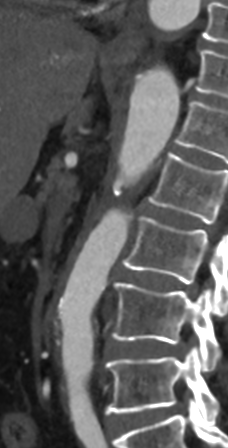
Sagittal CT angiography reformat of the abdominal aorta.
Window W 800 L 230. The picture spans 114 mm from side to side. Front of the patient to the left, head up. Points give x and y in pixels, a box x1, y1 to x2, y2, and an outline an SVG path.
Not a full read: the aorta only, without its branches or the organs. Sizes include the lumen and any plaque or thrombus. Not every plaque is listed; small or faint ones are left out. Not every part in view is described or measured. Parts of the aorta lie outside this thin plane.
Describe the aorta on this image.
Descending thoracic aorta x1=128 y1=0 x2=199 y2=40: single lumen, without aneurysm or stenosis, only partly in this plane. Patent lumen: outline M149 0H199V9L195 18L186 25L166 30L156 25L151 19Z, about 370 HU. Non-calcified plaque or thrombus: outline M141 0H148L150 19L161 29L173 31L190 22L193 23V26L176 39H155L139 18L131 16V10Z, about 50 HU.
Aorta from the diaphragm to the abdominal part x1=52 y1=68 x2=179 y2=403: no dissection or stenosis seen; the true width is hard to judge on this cut, up to about 24 mm wide on this picture. Patent lumen: (x=94, y=265); (x=153, y=112). Non-calcified plaque or thrombus: (x=56, y=322); (x=65, y=393); (x=118, y=203). Wall calcification: (x=62, y=301).